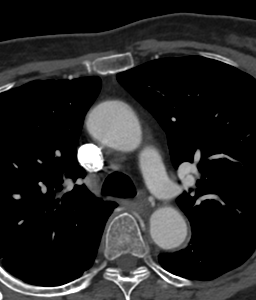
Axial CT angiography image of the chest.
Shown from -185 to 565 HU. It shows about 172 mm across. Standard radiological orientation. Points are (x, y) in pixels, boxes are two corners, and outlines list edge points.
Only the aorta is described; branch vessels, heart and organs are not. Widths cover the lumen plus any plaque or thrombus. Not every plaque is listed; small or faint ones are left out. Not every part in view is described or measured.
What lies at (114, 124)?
Lumen of the ascending aorta.
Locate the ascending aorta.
Outline (107, 101) (122, 102) (130, 108) (137, 119) (140, 129) (140, 140) (131, 150) (121, 150) (110, 146) (102, 146) (87, 128) (89, 114) (99, 104).
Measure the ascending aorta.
Short axis about 31 mm (oblique cut).
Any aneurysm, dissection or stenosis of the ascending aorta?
Not aneurysmal, dissected or narrowed.
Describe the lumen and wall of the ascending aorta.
Lumen: near 290 HU.
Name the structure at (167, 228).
Lumen of the descending aorta.
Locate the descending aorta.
Outline (165, 207) (174, 209) (186, 221) (189, 227) (189, 237) (186, 243) (177, 249) (163, 248) (153, 240) (150, 233) (150, 219) (152, 214) (158, 209).
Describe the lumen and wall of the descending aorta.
Lumen: about 290 HU.
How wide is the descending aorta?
30 x 25 mm.
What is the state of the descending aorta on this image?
Not aneurysmal, dissected or narrowed.